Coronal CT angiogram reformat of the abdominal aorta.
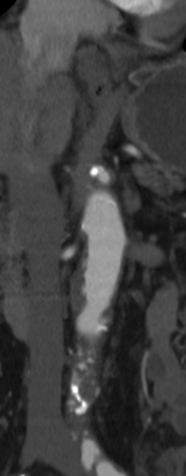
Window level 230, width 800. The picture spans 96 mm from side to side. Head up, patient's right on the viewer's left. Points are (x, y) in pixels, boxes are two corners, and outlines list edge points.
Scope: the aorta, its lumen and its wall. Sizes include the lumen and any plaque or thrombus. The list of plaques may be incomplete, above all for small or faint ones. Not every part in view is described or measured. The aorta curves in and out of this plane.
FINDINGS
Abdominal aorta outline (95, 192) (113, 199) (122, 215) (121, 251) (130, 254) (115, 280) (108, 328) (94, 363) (98, 393) (87, 405) (85, 422) (71, 424) (66, 407) (76, 405) (69, 403) (71, 378) (82, 358) (75, 354) (70, 279) (87, 252) (89, 240) (82, 237) (89, 235) (81, 222): no aneurysm, dissection or stenosis, up to about 21 mm wide on this picture. Lumen: outline (96, 192) (106, 193) (114, 201) (125, 242) (107, 305) (98, 316) (98, 319) (103, 321) (102, 327) (97, 334) (89, 334) (80, 330) (77, 323) (88, 301) (83, 288) (86, 282) (86, 262) (89, 257) (89, 235) (84, 230) (82, 222) (86, 215) (88, 201). Non-calcified plaque or thrombus: outline (85, 254) (88, 257) (85, 262) (85, 282) (82, 291) (85, 293) (87, 301) (77, 322) (74, 323) (73, 310) (70, 305) (72, 301) (70, 279) (77, 274) (77, 266) (82, 262) (82, 256); outline (89, 364) (97, 366) (96, 369) (90, 370) (91, 373) (96, 374) (95, 378) (91, 380) (94, 383) (93, 395) (95, 397) (92, 400) (82, 398) (80, 394) (79, 374) (84, 375) (84, 370); outline (77, 329) (89, 335) (97, 335) (102, 330) (104, 332) (104, 339) (100, 342) (100, 356) (96, 357) (96, 351) (89, 347) (88, 354) (80, 357) (75, 354) (75, 348) (80, 347) (75, 342). Calcified plaque: (75, 389).
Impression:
No aneurysm, dissection or stenosis here. Atherosclerosis, with calcified and non-calcified wall material.